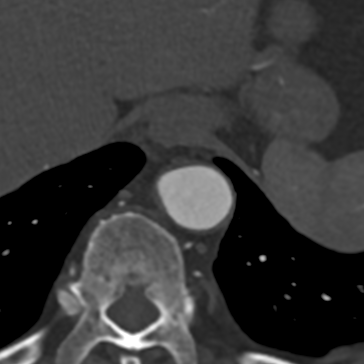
CT angiogram of the chest, axial slice.
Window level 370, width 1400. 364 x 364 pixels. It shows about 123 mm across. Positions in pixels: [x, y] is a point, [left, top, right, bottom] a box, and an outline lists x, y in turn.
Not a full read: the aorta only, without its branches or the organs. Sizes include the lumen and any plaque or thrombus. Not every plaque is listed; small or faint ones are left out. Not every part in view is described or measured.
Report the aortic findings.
Descending aorta: outline [179, 160, 202, 162, 227, 183, 230, 205, 225, 216, 213, 226, 192, 228, 180, 224, 156, 196, 156, 175, 167, 164]
- finding: single lumen, without aneurysm or stenosis
- size: short axis about 21 mm (oblique cut)
- lumen: about 530 HU
- non-calcified plaque or thrombus: [177, 165], on the right anterior side